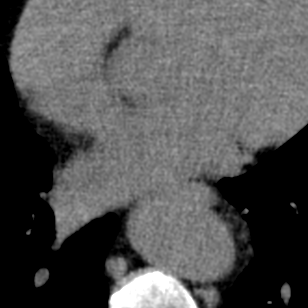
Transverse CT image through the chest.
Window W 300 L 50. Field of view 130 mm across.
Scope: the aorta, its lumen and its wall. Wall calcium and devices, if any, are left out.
Aortic parts shown: proximal ascending aorta and descending thoracic aorta.
Summary:
No intravenous contrast. The aortic blood measures about 50 HU. No aortic aneurysm.